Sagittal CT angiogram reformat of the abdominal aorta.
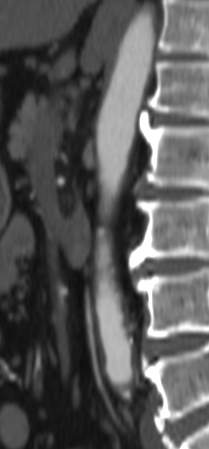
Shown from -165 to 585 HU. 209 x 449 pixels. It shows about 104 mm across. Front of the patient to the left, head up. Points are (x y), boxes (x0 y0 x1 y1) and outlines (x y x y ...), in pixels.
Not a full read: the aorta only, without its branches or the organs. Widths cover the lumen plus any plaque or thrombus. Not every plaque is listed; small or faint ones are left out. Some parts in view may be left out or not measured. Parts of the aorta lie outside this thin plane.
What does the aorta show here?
Aorta from the diaphragm to the abdominal part outline (139 16 150 17 152 38 150 64 140 94 139 105 135 111 134 127 124 159 124 168 115 190 109 190 102 176 99 156 100 116 124 39): not aneurysmal, dissected or narrowed, up to about 17 mm wide on this picture.
Abdominal aorta outline (101 281 107 281 112 294 116 296 120 326 124 334 132 336 136 343 134 365 138 366 135 372 139 380 132 384 135 388 132 391 133 400 120 400 97 357 100 354 97 352 101 335 97 303): no aneurysm, dissection or stenosis, greatest width here about 18 mm. Patent lumen: (116 349). Non-calcified plaque or thrombus: (103 358); (125 385).